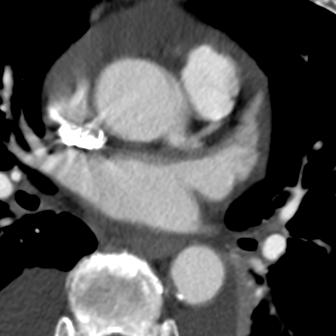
Transverse CT angiogram image through the chest.
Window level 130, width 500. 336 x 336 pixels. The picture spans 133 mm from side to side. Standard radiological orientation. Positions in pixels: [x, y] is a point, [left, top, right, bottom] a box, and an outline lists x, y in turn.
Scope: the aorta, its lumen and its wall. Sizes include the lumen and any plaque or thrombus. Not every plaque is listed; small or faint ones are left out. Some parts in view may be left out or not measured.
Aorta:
Proximal ascending aorta [97, 60, 174, 140]: no dissection or stenosis seen; the true width is hard to judge on this cut, about 30 mm wide, cut at a slant. Contrast-filled lumen: about 260 HU.
Descending thoracic aorta [168, 248, 222, 301]: not aneurysmal, dissected or narrowed, 23 x 20 mm. Non-calcified wall material: [171, 284], on the right side, about 70 HU. Calcified plaque: [180, 296], along the right posterior wall.
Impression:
No dissection or stenosis here. Atherosclerosis, with calcified plaque and non-calcified plaque or thrombus.